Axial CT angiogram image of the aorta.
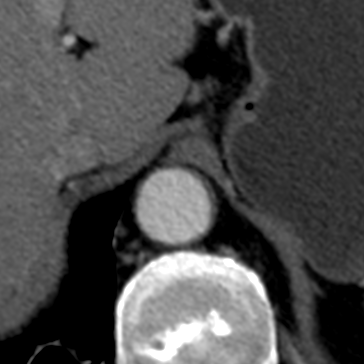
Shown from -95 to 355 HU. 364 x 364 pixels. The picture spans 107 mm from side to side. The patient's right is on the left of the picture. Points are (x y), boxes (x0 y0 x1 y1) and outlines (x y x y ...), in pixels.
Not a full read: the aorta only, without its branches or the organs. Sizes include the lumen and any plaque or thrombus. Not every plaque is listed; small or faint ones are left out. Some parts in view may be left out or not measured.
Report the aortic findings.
Aorta: outline (163 171 191 175 208 201 208 224 186 241 156 238 140 220 142 188)
- finding: single lumen, without aneurysm or stenosis
- size: diameter about 21 mm